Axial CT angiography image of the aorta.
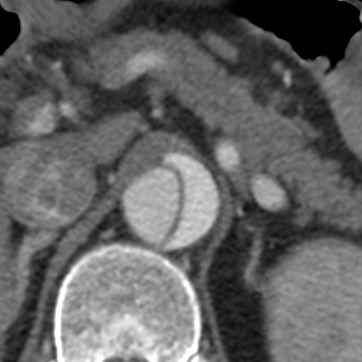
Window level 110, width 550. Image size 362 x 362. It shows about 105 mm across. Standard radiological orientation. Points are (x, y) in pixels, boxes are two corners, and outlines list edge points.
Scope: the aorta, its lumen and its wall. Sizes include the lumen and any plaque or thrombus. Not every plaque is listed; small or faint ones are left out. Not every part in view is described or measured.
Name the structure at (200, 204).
False lumen of the aorta.
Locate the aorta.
(125, 155)-(218, 246).
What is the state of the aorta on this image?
Dissected, with a true and a false lumen.
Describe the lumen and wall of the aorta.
True lumen: outline (155, 169) (167, 169) (177, 179) (174, 190) (178, 207) (160, 242) (145, 239) (132, 225) (125, 207) (125, 192), on the right side, about 210 HU. False lumen: (200, 204), on the left side, near 250 HU. Non-calcified plaque or thrombus: outline (159, 156) (164, 162) (171, 162) (172, 168) (155, 168) (148, 175) (136, 177) (148, 160), on the right anterior side, near 80 HU.
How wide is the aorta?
Diameter about 27 mm.